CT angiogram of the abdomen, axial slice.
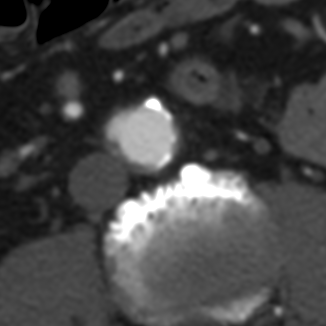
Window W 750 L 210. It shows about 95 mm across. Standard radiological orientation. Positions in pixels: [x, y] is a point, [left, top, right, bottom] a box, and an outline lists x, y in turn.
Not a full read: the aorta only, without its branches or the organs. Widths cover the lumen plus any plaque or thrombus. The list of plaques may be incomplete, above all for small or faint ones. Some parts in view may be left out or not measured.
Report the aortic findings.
Abdominal aorta outline [147, 99, 161, 99, 180, 125, 180, 151, 161, 169, 131, 160, 112, 135, 112, 123, 120, 115, 135, 111]: no aneurysm, dissection or stenosis, diameter about 20 mm. Patent lumen: [144, 135]. Wall calcification: [153, 103], on the left anterior side; [166, 157], on the left posterior side.